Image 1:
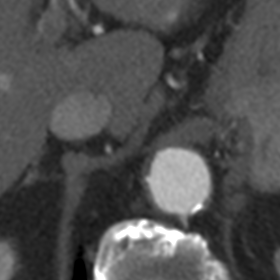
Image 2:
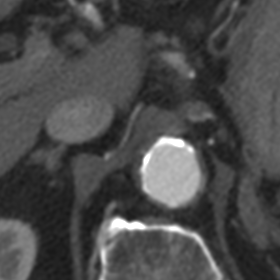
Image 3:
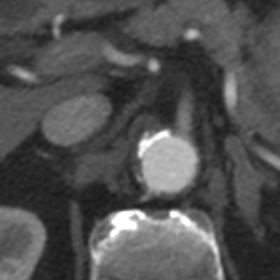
Axial CT angiogram series of the aorta from top to bottom.
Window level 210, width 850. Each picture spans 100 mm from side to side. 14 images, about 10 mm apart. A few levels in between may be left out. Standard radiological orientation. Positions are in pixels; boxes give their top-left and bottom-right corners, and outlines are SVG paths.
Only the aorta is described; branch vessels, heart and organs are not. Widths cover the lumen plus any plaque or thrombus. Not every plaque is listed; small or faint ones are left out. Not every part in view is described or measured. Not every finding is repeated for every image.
Image 1. Aorta outline M166 149L192 153L206 169V202L194 214H182L162 207L147 184L154 161Z: single lumen, without aneurysm or stenosis, measuring 24 by 21 mm. Calcified plaque: (x=198, y=206), on the left posterior side.
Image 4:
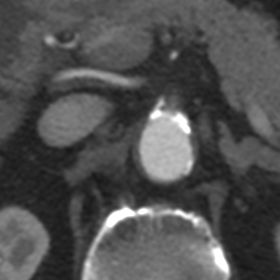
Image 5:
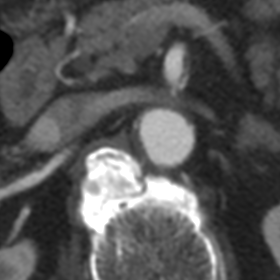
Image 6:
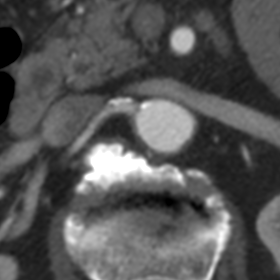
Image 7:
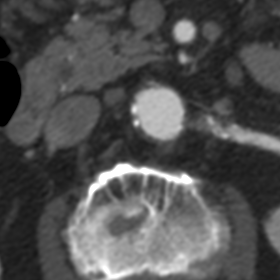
Image 6. Abdominal aorta outline M147 99L169 102L191 118L189 135L176 148L153 147L139 131L137 118Z: single lumen, without aneurysm or stenosis, 20 x 17 mm. Calcified plaque: (x=144, y=106), on the right anterior side.
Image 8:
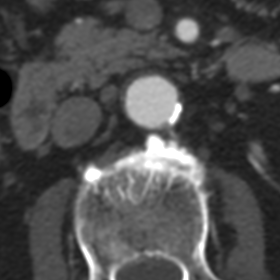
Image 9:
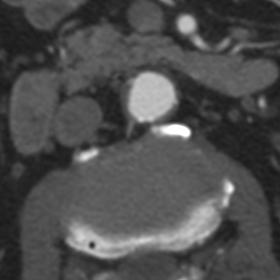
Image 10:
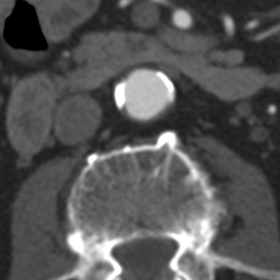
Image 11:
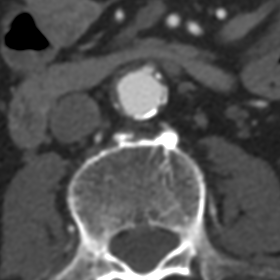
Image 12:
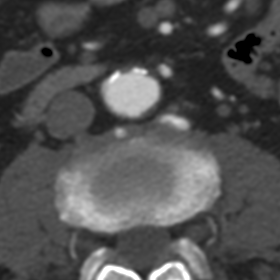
Image 8. Abdominal aorta outline M147 78H160L174 90L181 103V113L174 122L141 124L130 115L128 89L137 80Z: not aneurysmal, dissected or narrowed, measuring 20 by 17 mm. Calcified plaque: (x=178, y=108), on the left posterior side.
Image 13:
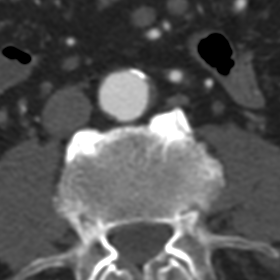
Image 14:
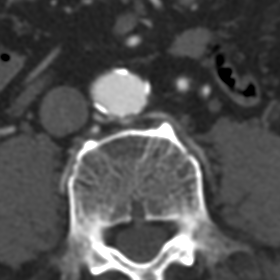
Image 13. Abdominal aorta outline M126 67H138L147 76L151 84V99L136 116L118 118L102 105V87L112 74Z: single lumen, without aneurysm or stenosis, diameter about 18 mm. Calcified plaque: (x=141, y=75), on the left anterior side.
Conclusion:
No aneurysm, dissection or stenosis on these images. Atherosclerosis, with calcified and non-calcified wall material.